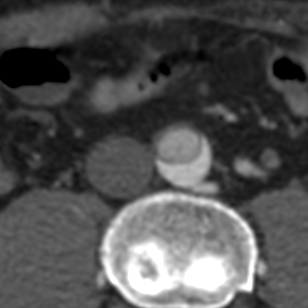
Axial CT angiogram image of the abdomen.
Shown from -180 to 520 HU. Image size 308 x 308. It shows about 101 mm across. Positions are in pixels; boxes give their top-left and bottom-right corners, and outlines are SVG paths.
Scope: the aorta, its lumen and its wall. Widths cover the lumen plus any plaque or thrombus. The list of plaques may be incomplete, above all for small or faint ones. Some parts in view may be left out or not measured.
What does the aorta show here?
Abdominal aorta x1=158 y1=123 x2=210 y2=187: dissection, measuring 22 by 17 mm. True lumen: (x=178, y=144), on the anterior side. False lumen: outline M200 149L210 150V164L199 183L180 187L160 173L159 159L165 162L183 159L196 155Z, on the posterior side, about 310 HU.